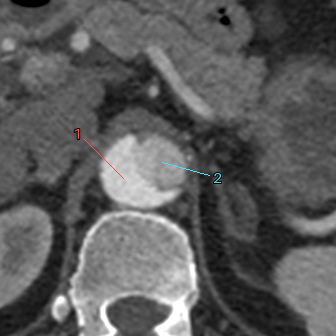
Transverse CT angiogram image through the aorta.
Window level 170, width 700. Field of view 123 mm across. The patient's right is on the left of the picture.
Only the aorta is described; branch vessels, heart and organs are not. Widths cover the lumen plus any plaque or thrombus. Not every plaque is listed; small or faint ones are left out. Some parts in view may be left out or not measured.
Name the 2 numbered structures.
1. False lumen of the aorta.
2. True lumen of the aorta.
Dissection of the aorta.